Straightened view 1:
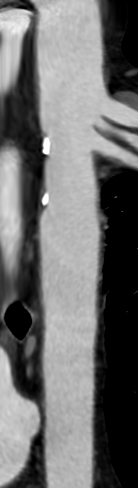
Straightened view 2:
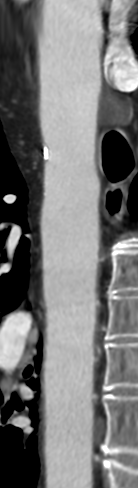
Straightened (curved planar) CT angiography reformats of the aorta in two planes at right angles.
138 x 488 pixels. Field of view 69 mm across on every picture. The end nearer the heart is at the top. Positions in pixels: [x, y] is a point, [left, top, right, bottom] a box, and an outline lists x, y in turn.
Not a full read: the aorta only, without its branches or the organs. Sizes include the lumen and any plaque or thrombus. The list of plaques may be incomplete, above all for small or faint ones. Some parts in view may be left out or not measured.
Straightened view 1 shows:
Aorta from the ascending part to the descending thoracic part outline [31, 0, 96, 0, 102, 81, 112, 99, 102, 112, 90, 157, 99, 228, 90, 487, 48, 487, 47, 482, 39, 230, 48, 155, 42, 151, 39, 113, 38, 9]: single lumen, without aneurysm or stenosis, up to about 33 mm wide on this picture. Wall calcification: [45, 200]; [46, 145].
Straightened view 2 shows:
Aorta from the ascending part to the descending thoracic part outline [43, 0, 98, 0, 100, 4, 101, 81, 93, 154, 99, 193, 90, 487, 47, 487, 44, 392, 47, 307, 41, 230, 46, 161, 40, 153, 43, 134, 39, 108, 39, 35]: single lumen, without aneurysm or stenosis, up to about 30 mm wide on this picture. Wall calcification: [46, 153].
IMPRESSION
No aneurysm, dissection or stenosis here. Atherosclerosis, with calcified plaque.